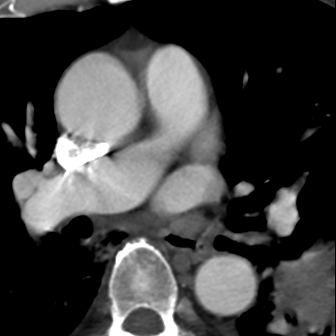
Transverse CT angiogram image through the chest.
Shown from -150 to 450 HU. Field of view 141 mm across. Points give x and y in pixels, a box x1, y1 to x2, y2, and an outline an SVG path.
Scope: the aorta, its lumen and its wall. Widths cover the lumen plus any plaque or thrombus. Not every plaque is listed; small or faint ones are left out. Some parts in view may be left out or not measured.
Findings:
Proximal ascending aorta x1=59 y1=54 x2=139 y2=144: borderline in width, below aneurysm size; no dissection or stenosis, about 36 mm across.
Descending thoracic aorta x1=196 y1=257 x2=254 y2=313: not aneurysmal, dissected or narrowed, about 25 mm across.
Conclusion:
Borderline calibre of the proximal ascending aorta.